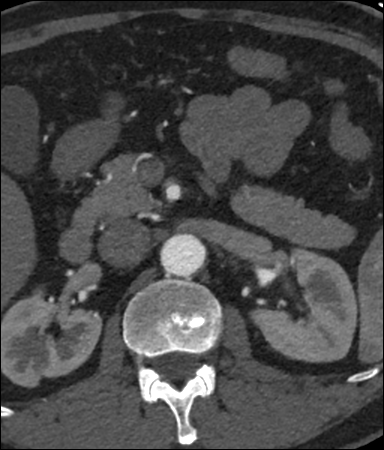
CT angiogram of the abdomen, axial slice.
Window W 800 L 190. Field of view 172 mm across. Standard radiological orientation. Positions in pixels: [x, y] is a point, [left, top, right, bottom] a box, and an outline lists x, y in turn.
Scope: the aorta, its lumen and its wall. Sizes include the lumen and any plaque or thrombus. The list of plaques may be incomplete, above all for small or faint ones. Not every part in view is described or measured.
Aorta:
Abdominal aorta [161, 234, 204, 275]: no aneurysm, dissection or stenosis, diameter about 19 mm. Lumen: about 410 HU.
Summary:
No aneurysm, dissection or stenosis here.